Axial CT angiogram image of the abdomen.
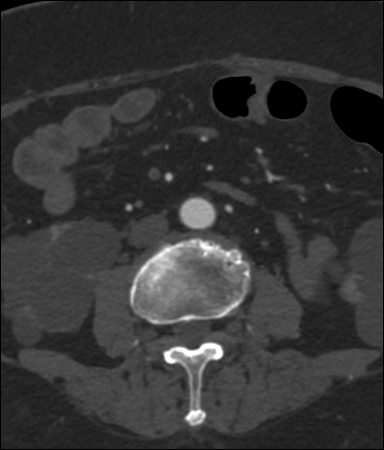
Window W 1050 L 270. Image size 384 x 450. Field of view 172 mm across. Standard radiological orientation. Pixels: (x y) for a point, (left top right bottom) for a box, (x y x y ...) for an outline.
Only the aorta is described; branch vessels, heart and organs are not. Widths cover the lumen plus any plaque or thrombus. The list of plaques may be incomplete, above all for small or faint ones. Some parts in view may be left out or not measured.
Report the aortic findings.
Abdominal aorta outline (191 198 201 198 212 206 213 220 206 227 189 227 182 220 180 209): not aneurysmal, dissected or narrowed, 16 x 14 mm.